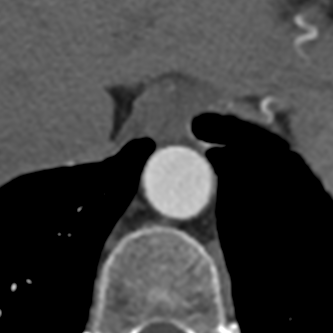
CT angiogram of the aorta, axial slice.
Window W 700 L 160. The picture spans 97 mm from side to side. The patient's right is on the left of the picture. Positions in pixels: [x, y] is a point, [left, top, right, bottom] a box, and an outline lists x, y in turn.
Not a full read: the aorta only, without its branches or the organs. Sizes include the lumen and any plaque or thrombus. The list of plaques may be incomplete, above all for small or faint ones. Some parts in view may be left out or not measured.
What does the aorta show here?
Aorta outline [165, 148, 188, 148, 209, 169, 207, 200, 195, 214, 165, 214, 146, 193, 146, 167]: no aneurysm, dissection or stenosis, measuring 21 by 19 mm.